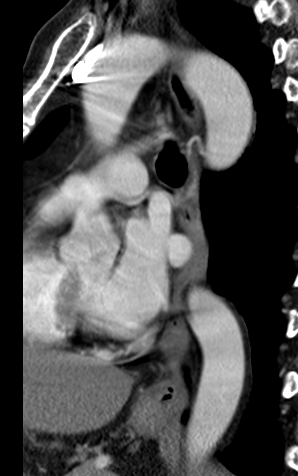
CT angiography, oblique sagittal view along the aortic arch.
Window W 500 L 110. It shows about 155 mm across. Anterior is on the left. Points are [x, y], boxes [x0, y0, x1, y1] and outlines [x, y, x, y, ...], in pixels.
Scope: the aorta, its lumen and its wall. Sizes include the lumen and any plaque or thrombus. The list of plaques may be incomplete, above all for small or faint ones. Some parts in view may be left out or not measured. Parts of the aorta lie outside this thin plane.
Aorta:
Aorta from the ascending part to the arch outline [107, 29, 119, 29, 124, 36, 157, 39, 169, 53, 140, 84, 121, 128, 111, 136, 96, 136, 84, 122, 88, 119, 83, 85, 88, 81, 82, 76, 91, 70, 84, 66, 91, 66, 97, 56, 84, 55, 104, 47]: no aneurysm, dissection or stenosis, greatest width here about 27 mm.
Descending thoracic aorta [185, 53, 252, 169]: single lumen, without aneurysm or stenosis, cut off-center by this plane.
Aorta from the descending thoracic part to the diaphragm [187, 289, 243, 465]: no aneurysm, dissection or stenosis, greatest width here about 21 mm.
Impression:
No aneurysm, dissection or stenosis here.